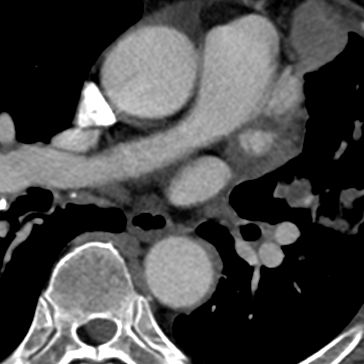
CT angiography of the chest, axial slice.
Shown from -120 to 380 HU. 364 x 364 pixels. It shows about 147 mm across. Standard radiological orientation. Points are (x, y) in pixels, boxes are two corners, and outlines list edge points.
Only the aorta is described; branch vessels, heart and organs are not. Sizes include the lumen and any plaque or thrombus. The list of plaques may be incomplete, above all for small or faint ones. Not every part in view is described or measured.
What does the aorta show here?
[{"segment": "ascending aorta", "location": "outline (152, 27) (165, 27) (184, 37) (194, 62) (194, 77) (187, 96) (171, 112) (157, 116) (139, 116) (121, 111) (112, 102) (104, 84) (105, 63) (129, 35)", "finding": "slightly wide (borderline), with no dissection or stenosis", "size": "measuring 39 by 35 mm", "contrast-filled lumen": "near 210 HU"},
{"segment": "descending thoracic aorta", "location": "outline (177, 234) (187, 234) (205, 241) (217, 254) (220, 264) (220, 276) (214, 291) (201, 304) (187, 311) (178, 311) (159, 303) (148, 294) (144, 281) (145, 261) (152, 249) (167, 237)", "finding": "mildly dilated", "size": "about 31 mm across", "contrast-filled lumen": "outline (171, 237) (180, 237) (199, 246) (210, 264) (210, 283) (207, 289) (192, 303) (179, 306) (160, 299) (150, 288) (145, 273) (152, 249), about 210 HU", "non-calcified wall material": "(214, 261), along the left wall"}]